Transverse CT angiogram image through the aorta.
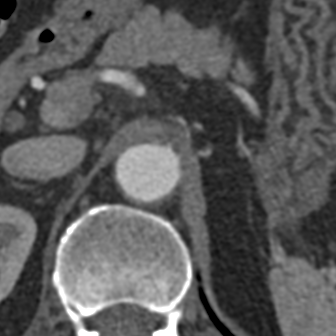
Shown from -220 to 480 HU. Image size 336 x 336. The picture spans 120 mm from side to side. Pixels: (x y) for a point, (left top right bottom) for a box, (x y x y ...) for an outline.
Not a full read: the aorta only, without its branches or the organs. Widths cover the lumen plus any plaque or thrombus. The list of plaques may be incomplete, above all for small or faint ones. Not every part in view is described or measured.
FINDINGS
Aorta (117 146 176 200): not aneurysmal, dissected or narrowed, diameter about 21 mm. Patent lumen: about 260 HU.
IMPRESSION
No aneurysm, dissection or stenosis here.